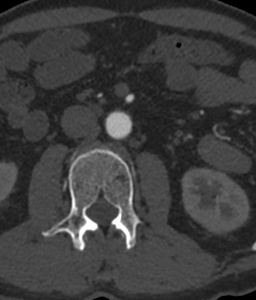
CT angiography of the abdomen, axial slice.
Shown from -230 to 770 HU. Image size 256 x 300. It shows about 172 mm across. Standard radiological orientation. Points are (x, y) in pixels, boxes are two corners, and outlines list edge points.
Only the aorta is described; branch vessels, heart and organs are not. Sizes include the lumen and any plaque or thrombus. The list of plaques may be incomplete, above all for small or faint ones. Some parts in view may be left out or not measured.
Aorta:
Abdominal aorta (106, 112)-(131, 138): no aneurysm, dissection or stenosis, diameter about 18 mm. Contrast-filled lumen: about 450 HU.
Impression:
No aneurysm, dissection or stenosis here.